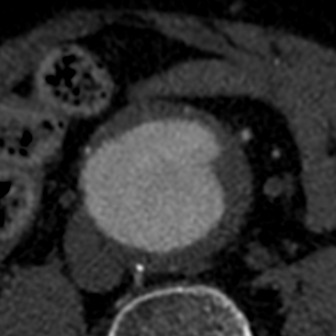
Transverse CT angiogram image through the abdomen.
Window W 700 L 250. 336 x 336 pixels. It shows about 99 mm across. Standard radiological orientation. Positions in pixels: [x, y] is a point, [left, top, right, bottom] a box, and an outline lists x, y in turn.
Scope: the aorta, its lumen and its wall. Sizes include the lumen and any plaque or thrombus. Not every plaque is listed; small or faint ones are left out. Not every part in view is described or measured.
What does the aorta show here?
Abdominal aorta [82, 103, 247, 261]: aneurysmal dilatation, measuring 50 by 47 mm. Contrast-filled lumen: [152, 188], about 240 HU. Non-calcified plaque or thrombus: [231, 171], on the left side.